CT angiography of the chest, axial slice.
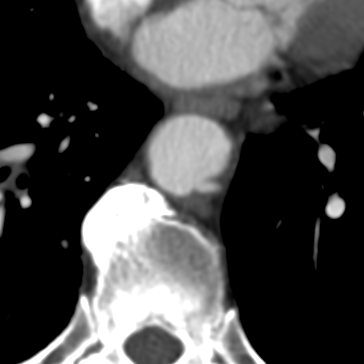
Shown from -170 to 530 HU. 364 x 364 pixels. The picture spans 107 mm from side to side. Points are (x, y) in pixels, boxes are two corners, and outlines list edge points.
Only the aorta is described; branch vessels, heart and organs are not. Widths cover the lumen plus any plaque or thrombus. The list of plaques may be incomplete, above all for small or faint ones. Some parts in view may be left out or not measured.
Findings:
Descending aorta (150, 116)-(229, 195): no aneurysm, dissection or stenosis, 24 x 24 mm. Contrast-filled lumen: near 350 HU. Non-calcified wall material: (218, 179), on the left posterior side.
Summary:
No aneurysm, dissection or stenosis here. Non-calcified plaque or thrombus.